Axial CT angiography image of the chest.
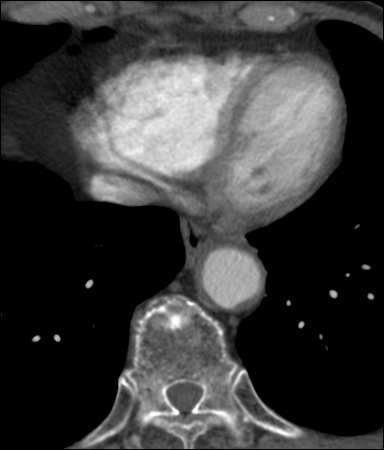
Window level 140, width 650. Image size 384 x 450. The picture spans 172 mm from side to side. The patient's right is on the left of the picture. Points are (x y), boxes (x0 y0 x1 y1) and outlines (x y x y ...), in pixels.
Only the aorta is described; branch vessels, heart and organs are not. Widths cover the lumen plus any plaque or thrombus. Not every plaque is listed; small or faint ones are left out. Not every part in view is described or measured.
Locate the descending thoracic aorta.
(195 243 263 311).
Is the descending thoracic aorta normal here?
No aneurysm, dissection or stenosis.
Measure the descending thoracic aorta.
Diameter about 30 mm.
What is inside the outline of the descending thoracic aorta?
Lumen: outline (225 249 246 255 258 273 255 292 232 306 223 306 216 302 204 285 204 273 209 256 213 252), about 250 HU. Non-calcified wall material: outline (204 255 207 255 207 259 204 265 203 285 213 303 200 293 195 281 197 265), along the right wall; outline (224 243 242 246 248 254 228 248 213 251 215 246), on the anterior side; outline (255 293 258 293 258 296 248 306 231 311 233 306), on the left posterior side.